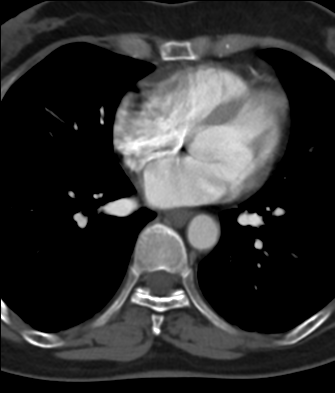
Transverse CT angiogram image through the chest.
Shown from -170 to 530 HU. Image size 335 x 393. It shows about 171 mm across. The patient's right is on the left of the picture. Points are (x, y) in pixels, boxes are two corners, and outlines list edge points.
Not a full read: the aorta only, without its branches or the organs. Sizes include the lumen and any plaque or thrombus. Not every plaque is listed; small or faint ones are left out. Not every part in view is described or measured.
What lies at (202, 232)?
Contrast-filled lumen of the descending thoracic aorta.
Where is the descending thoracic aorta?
Outline (198, 215) (208, 216) (216, 225) (216, 239) (207, 248) (194, 247) (189, 240) (189, 225) (191, 220).
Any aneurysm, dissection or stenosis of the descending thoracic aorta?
Normal.
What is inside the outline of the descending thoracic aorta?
Contrast-filled lumen: about 280 HU.
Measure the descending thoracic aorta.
About 14 mm wide, cut at a slant.